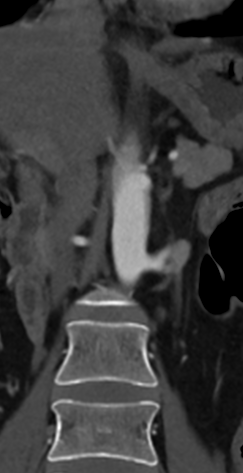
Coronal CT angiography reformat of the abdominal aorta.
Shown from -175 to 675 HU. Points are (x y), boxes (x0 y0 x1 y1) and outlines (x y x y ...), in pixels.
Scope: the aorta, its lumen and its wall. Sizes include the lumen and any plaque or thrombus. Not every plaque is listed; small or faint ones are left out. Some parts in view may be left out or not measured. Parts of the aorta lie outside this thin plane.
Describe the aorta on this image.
Abdominal aorta (112 170 149 281): no aneurysm, dissection or stenosis, cut off-center by this plane.